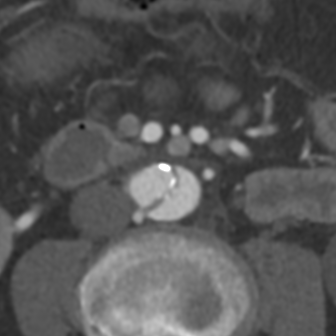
Axial CT angiogram image of the abdomen.
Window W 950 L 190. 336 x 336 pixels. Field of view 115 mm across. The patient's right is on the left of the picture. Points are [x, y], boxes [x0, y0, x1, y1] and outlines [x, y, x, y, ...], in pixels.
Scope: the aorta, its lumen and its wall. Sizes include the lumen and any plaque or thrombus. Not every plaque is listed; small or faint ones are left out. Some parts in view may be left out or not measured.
FINDINGS
Abdominal aorta [130, 164, 199, 219]: dissection, with two lumens, measuring 24 by 19 mm. True lumen: outline [148, 167, 157, 173, 167, 173, 170, 180, 164, 183, 152, 204, 140, 208, 130, 194, 130, 179], along the right wall, about 370 HU. False lumen: outline [181, 169, 187, 170, 199, 183, 197, 204, 178, 219, 154, 219, 155, 213, 167, 211, 161, 210, 160, 205, 171, 197, 177, 185, 174, 177], on the left side, about 380 HU. Wall calcification: [164, 167], on the anterior side; [172, 182].
Conclusion:
Dissection of the abdominal aorta. Calcified plaque.